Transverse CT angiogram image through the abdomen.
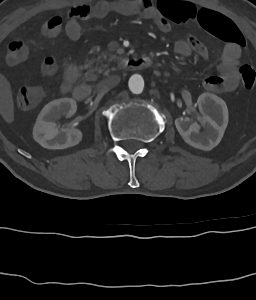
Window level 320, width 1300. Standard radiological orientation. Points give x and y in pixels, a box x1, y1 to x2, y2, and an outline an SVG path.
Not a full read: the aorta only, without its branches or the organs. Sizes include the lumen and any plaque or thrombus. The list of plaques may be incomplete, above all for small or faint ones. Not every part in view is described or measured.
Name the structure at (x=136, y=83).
Patent lumen of the abdominal aorta.
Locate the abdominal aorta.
Outline M134 75H139L142 78L143 86L140 92H133L129 86L130 78Z.
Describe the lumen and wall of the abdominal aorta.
Patent lumen: about 480 HU.
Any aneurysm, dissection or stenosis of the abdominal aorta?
Not aneurysmal, dissected or narrowed.